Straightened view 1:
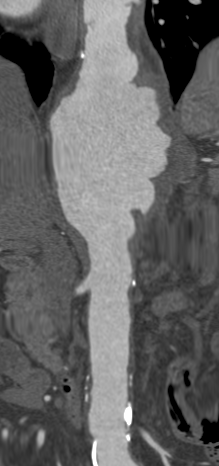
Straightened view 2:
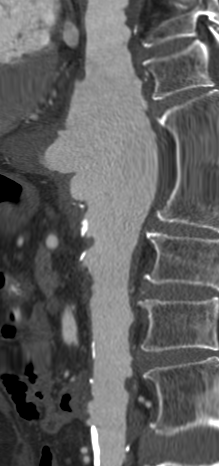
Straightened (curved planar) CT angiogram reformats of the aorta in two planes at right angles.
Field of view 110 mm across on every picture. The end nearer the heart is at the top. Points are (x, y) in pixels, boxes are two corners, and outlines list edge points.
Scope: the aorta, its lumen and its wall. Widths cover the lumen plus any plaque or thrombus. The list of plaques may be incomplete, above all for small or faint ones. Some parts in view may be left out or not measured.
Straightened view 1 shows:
Descending thoracic aorta (78, 0)-(140, 59): single lumen, without aneurysm or stenosis, greatest width here about 24 mm. Non-calcified plaque or thrombus: outline (132, 1) (139, 3) (140, 6) (135, 15) (135, 39) (130, 44) (127, 42) (125, 25) (131, 12) (130, 2), near 50 HU. Wall calcification: (82, 55).
Aorta from the descending thoracic part to the abdominal part (48, 43)-(192, 276): aneurysm, up to about 61 mm wide on this picture, about 12 cm long. Non-calcified plaque or thrombus: outline (78, 68) (80, 78) (76, 88) (70, 95) (63, 97) (62, 95); (85, 244); (177, 166).
Abdominal aorta (85, 274)-(138, 465): not aneurysmal, dissected or narrowed, up to about 20 mm wide on this picture. Wall calcification: (95, 465); (128, 416); (133, 282).
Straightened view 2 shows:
Descending thoracic aorta (81, 0)-(139, 64): no aneurysm, dissection or stenosis, only partly in this plane. Lumen: (105, 25). Non-calcified plaque or thrombus: (85, 4); (130, 13).
Aorta from the descending thoracic part to the abdominal part (40, 43)-(170, 274): aneurysmal dilatation, greatest width here about 57 mm, about 12 cm long. Non-calcified plaque or thrombus: (74, 210); (162, 141). Wall calcification: (81, 206); (82, 256); (84, 229).
Abdominal aorta (86, 275)-(132, 465): not aneurysmal, dissected or narrowed, up to about 20 mm wide on this picture. Wall calcification: (91, 381); (94, 354); (94, 438).
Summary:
Aneurysm of the descending thoracic aorta and abdominal aorta. Calcified and non-calcified wall material.